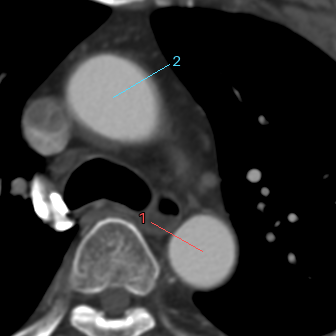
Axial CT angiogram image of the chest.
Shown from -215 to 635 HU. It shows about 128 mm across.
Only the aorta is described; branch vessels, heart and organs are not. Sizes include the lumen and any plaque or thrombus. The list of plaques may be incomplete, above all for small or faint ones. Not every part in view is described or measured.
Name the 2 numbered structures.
1. Contrast-filled lumen of the descending aorta.
2. Contrast-filled lumen of the ascending aorta.
No aneurysm, dissection or stenosis here.